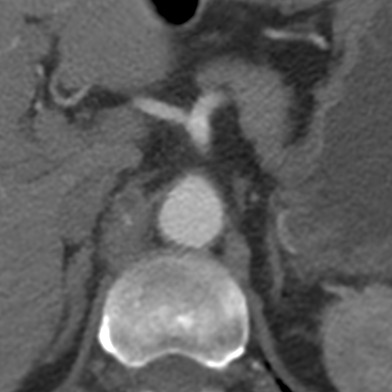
Transverse CT angiogram image through the aorta.
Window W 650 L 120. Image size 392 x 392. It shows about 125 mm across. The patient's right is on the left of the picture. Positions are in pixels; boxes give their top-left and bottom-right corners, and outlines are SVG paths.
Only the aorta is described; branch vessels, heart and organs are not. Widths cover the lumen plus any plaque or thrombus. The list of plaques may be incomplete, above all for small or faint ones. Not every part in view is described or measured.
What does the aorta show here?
[{"segment": "aorta", "location": "x1=159 y1=178 x2=221 y2=246", "finding": "single lumen, without aneurysm or stenosis", "size": "22 x 20 mm", "contrast-filled lumen": "about 240 HU"}]